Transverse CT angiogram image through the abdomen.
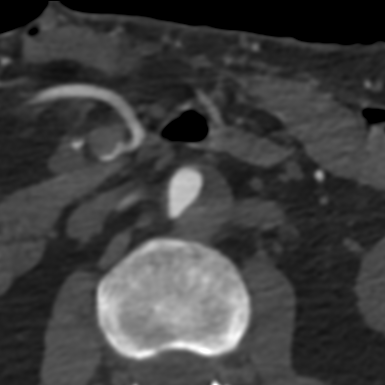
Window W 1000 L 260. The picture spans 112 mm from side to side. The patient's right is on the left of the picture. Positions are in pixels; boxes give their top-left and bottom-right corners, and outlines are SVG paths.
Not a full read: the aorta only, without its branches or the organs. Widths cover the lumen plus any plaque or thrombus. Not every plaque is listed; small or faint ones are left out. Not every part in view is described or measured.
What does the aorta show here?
[{"segment": "abdominal aorta", "location": "x1=169 y1=168 x2=230 y2=236", "finding": "dissection", "size": "measuring 21 by 18 mm", "true lumen": "outline M181 168H193L200 175V188L196 199L180 215L172 217L169 182Z, on the right anterior side", "false lumen": "(x=207, y=214), on the left posterior side, near 80 HU"}]